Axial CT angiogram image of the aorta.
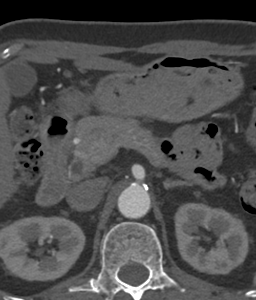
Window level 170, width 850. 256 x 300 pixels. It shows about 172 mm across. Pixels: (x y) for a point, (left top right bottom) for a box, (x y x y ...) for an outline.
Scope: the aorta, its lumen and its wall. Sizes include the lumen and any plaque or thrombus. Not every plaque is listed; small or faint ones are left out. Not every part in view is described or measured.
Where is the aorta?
(118 184 149 217).
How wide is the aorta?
Diameter about 22 mm.
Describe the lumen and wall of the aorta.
Lumen: about 320 HU. Calcified plaque: (133 184), along the anterior wall; (146 187), on the left anterior side.
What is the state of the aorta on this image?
Not aneurysmal, dissected or narrowed.